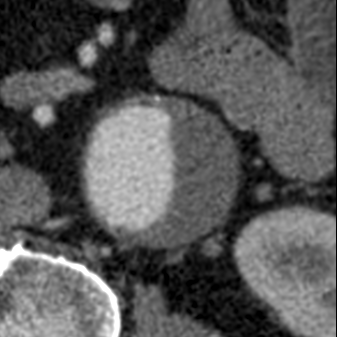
Transverse CT angiogram image through the abdomen.
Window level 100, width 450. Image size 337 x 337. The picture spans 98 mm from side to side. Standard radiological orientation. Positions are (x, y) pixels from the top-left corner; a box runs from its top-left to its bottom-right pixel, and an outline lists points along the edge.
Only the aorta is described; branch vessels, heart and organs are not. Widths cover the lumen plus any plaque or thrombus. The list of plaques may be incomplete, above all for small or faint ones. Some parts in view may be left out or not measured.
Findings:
Abdominal aorta outline (142, 93) (174, 93) (202, 105) (223, 126) (235, 154) (235, 186) (223, 214) (202, 235) (174, 247) (142, 247) (114, 235) (93, 214) (81, 186) (81, 154) (93, 126) (114, 105): aneurysmal, 45 x 45 mm. Patent lumen: (130, 169), on the right side, about 190 HU. Non-calcified wall material: (146, 100), on the anterior side; outline (161, 93) (174, 93) (202, 105) (205, 115) (223, 126) (235, 154) (235, 186) (223, 214) (202, 235) (174, 247) (142, 247) (113, 231) (114, 227) (142, 231) (154, 222) (163, 222) (169, 209) (176, 186) (176, 154) (171, 117) (159, 104), on the left side.
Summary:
Aneurysm of the abdominal aorta. Non-calcified plaque or thrombus.